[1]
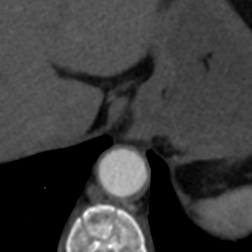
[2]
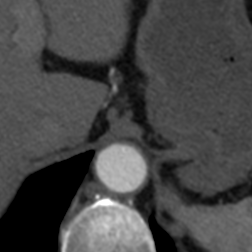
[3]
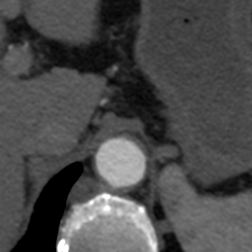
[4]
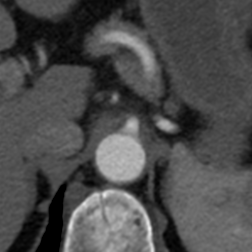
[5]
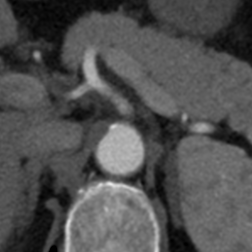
Axial CT angiography series of the aorta from top to bottom.
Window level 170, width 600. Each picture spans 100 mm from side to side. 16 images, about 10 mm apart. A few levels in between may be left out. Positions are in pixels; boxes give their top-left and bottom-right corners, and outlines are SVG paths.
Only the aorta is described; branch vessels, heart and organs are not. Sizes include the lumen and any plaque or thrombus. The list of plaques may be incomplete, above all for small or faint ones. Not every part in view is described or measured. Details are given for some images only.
Image 3. Aorta x1=97 y1=140 x2=144 y2=184: not aneurysmal, dissected or narrowed, diameter about 18 mm.
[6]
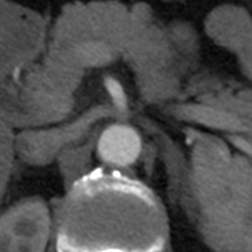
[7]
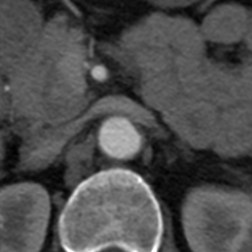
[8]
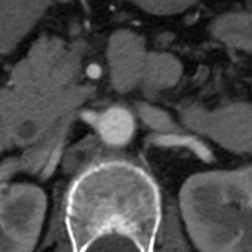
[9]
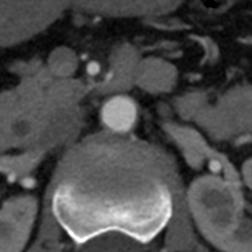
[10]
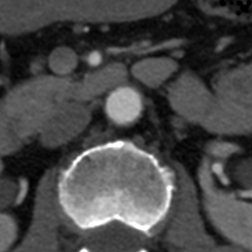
Image 6. Abdominal aorta x1=101 y1=128 x2=139 y2=162: single lumen, without aneurysm or stenosis, 16 x 14 mm.
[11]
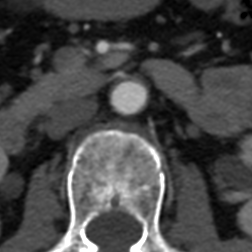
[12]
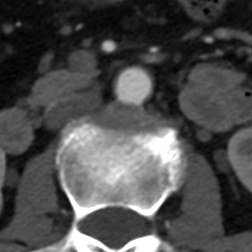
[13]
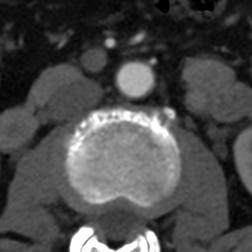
Image 13. Abdominal aorta x1=119 y1=65 x2=150 y2=95: not aneurysmal, dissected or narrowed, measuring 13 by 12 mm.
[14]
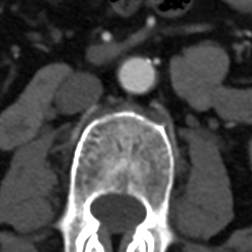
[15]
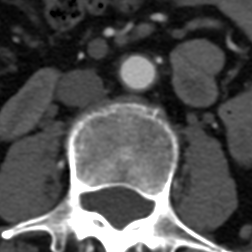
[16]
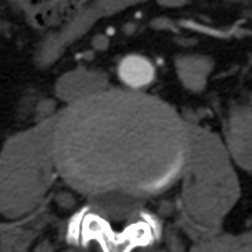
Image 16. Abdominal aorta x1=121 y1=60 x2=150 y2=84: no aneurysm, dissection or stenosis, about 10 mm wide, cut at a slant.
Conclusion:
No aneurysm, dissection or stenosis on these images.